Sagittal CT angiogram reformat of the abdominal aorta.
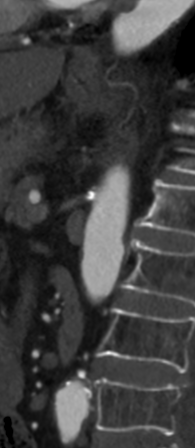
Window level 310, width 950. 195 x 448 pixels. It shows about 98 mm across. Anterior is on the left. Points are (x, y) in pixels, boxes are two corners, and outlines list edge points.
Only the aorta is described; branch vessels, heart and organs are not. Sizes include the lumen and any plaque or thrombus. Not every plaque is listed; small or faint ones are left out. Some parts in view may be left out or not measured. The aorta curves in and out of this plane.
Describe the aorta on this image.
Descending aorta outline (115, 0) (194, 0) (194, 2) (178, 17) (174, 25) (170, 25) (144, 46) (125, 51) (116, 45) (114, 22) (121, 13) (127, 12) (114, 11): no aneurysm, dissection or stenosis, cut off-center by this plane. Non-calcified wall material: outline (115, 0) (138, 0) (131, 11) (115, 11).
Abdominal aorta outline (115, 167) (121, 167) (128, 176) (125, 225) (121, 236) (124, 253) (110, 292) (99, 299) (93, 299) (87, 291) (82, 276) (84, 230) (93, 207) (93, 202) (87, 201) (86, 195) (94, 186) (102, 186) (108, 172): single lumen, without aneurysm or stenosis, only partly in this plane. Wall calcification: (91, 196).
Abdominal aorta outline (64, 379) (90, 381) (82, 382) (94, 393) (90, 394) (93, 396) (94, 407) (89, 410) (90, 423) (56, 423) (54, 419) (56, 412) (51, 411) (53, 407) (51, 402) (55, 398) (53, 397) (56, 394) (55, 389) (61, 389) (64, 386) (62, 383): no aneurysm, dissection or stenosis, up to about 18 mm wide on this picture. Contrast-filled lumen: outline (63, 387) (78, 387) (79, 393) (88, 401) (90, 408) (82, 411) (83, 420) (80, 423) (58, 422) (55, 407) (59, 402) (55, 400) (55, 395), about 460 HU. Non-calcified wall material: (86, 420).